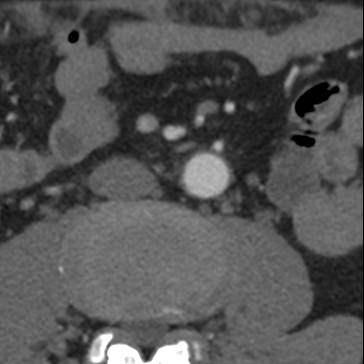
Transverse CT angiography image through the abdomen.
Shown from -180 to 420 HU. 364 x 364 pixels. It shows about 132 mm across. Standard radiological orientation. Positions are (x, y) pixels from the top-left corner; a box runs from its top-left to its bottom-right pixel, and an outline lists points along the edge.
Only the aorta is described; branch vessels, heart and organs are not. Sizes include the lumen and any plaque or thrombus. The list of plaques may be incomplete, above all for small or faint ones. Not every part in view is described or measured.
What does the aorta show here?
[{"segment": "abdominal aorta", "location": "(177, 155)-(228, 196)", "finding": "single lumen, without aneurysm or stenosis", "size": "19 x 15 mm", "lumen": "about 230 HU"}]